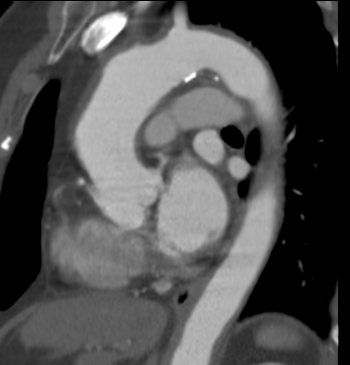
CT angiography, oblique sagittal view along the aortic arch.
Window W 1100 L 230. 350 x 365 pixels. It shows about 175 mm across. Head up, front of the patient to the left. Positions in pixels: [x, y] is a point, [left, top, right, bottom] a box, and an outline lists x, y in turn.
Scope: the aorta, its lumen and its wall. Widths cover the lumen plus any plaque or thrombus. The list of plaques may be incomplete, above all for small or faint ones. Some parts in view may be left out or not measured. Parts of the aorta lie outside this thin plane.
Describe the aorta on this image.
Aorta from the ascending part to the diaphragm [67, 23, 283, 364]: single lumen, without dissection or stenosis; this cut does not show the true width, greatest width here about 32 mm. Non-calcified wall material: outline [89, 88, 94, 89, 91, 99, 71, 135, 68, 130, 73, 119, 72, 115, 82, 103, 83, 93]; outline [100, 63, 105, 64, 100, 81, 98, 84, 92, 84, 92, 76, 96, 74, 95, 70]; outline [276, 105, 281, 106, 281, 204, 283, 206, 280, 221, 274, 229, 276, 198, 272, 188, 268, 185, 254, 197, 252, 191, 263, 176, 265, 131, 268, 128, 265, 122, 272, 119]. Wall calcification: [192, 75].